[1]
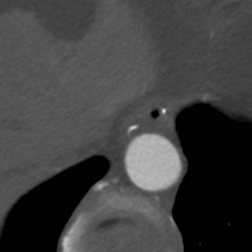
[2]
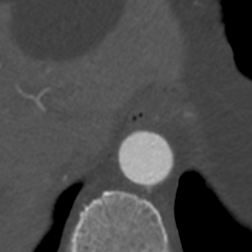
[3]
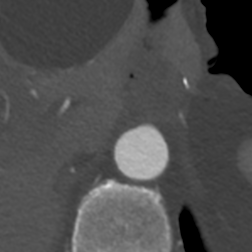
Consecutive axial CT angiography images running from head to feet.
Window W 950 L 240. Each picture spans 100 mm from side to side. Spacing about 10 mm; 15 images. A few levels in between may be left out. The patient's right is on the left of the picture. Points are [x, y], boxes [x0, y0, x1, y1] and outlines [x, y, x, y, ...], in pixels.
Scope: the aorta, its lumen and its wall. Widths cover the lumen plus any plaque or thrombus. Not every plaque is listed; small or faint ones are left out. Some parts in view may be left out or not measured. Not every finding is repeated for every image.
Image 2. Aorta outline [136, 132, 158, 135, 171, 151, 171, 167, 155, 183, 131, 180, 119, 163, 119, 149]: no aneurysm, dissection or stenosis, diameter about 21 mm.
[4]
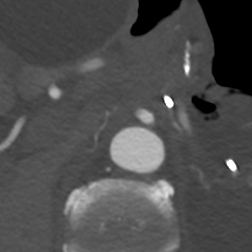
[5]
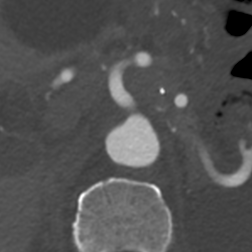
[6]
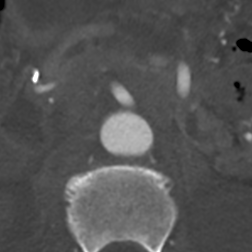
Image 5. Aorta outline [129, 117, 145, 120, 154, 132, 157, 154, 146, 165, 119, 163, 107, 152, 107, 136]: not aneurysmal, dissected or narrowed, diameter about 20 mm.
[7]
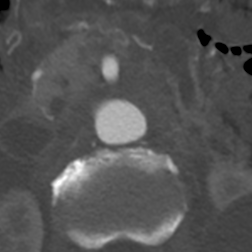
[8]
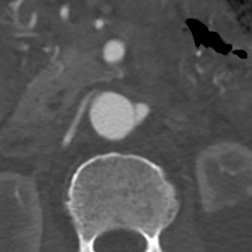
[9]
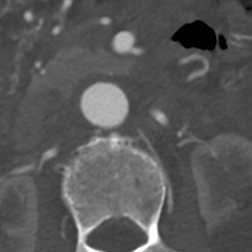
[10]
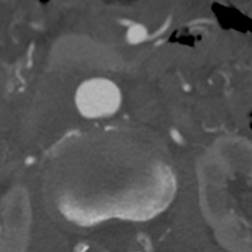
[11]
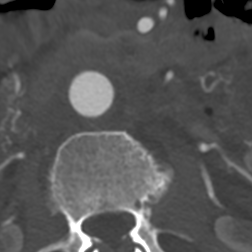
Image 9. Abdominal aorta outline [97, 83, 115, 85, 127, 100, 127, 112, 118, 124, 94, 124, 84, 114, 82, 95, 87, 88]: no aneurysm, dissection or stenosis, diameter about 18 mm.
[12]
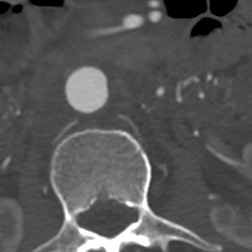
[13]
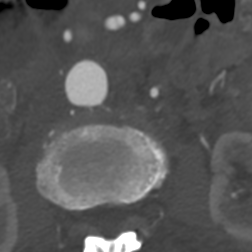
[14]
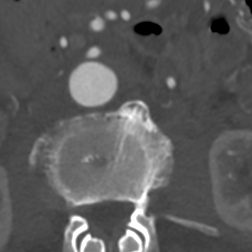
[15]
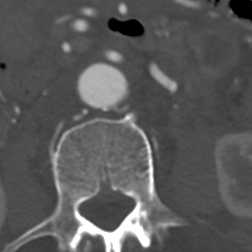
Image 15. Abdominal aorta outline [95, 64, 115, 68, 125, 80, 125, 94, 110, 109, 93, 106, 80, 95, 80, 77]: no aneurysm, dissection or stenosis, 19 x 18 mm.
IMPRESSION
No aneurysm, dissection or stenosis on these images.